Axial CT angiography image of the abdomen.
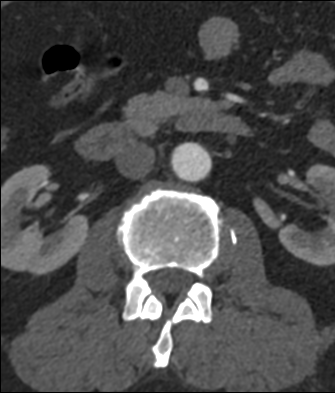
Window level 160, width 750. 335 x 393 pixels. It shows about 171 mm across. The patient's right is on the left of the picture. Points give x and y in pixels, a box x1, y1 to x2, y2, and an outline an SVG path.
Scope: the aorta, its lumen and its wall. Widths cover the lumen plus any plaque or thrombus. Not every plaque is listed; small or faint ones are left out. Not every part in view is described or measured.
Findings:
Abdominal aorta x1=173 y1=144 x2=209 y2=178: unremarkable, diameter about 19 mm.
Conclusion:
Normal aorta here.